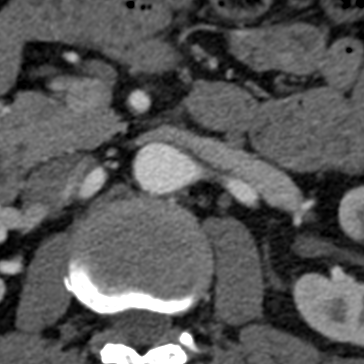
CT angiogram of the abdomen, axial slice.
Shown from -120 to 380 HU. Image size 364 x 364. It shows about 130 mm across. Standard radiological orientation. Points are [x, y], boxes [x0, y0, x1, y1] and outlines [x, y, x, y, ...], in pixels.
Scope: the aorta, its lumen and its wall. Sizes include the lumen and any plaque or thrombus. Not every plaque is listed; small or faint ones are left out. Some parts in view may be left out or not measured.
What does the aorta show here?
[{"segment": "abdominal aorta", "location": "[136, 143, 189, 191]", "finding": "not aneurysmal, dissected or narrowed", "size": "about 18 mm across"}]